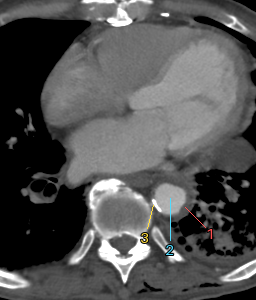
CT angiogram of the chest, axial slice.
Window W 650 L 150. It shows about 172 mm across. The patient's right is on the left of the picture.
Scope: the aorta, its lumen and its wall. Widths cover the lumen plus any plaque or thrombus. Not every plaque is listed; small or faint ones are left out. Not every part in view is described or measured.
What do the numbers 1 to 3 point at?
1. Wall thickening in the descending aorta.
2. Lumen of the descending aorta.
3. Wall calcification in the descending aorta.
Non-enhancing wall thickening of the descending aorta. Aortic wall calcification.